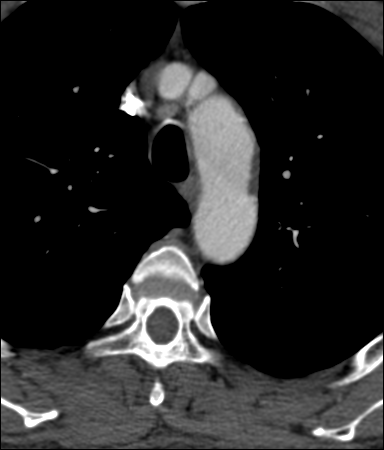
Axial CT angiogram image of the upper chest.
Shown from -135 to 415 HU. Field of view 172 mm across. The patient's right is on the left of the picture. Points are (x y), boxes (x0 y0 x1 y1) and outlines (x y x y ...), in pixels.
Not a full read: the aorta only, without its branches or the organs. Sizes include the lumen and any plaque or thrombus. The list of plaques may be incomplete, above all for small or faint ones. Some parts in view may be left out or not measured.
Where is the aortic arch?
(185 90 257 261).
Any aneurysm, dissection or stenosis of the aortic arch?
No aneurysm, dissection or stenosis.
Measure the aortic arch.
Cut lengthwise, about 26 mm wide.
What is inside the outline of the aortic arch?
Lumen: about 230 HU. Non-calcified plaque or thrombus: (253 181).